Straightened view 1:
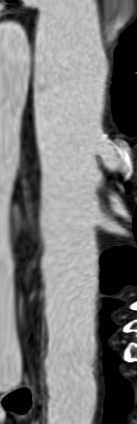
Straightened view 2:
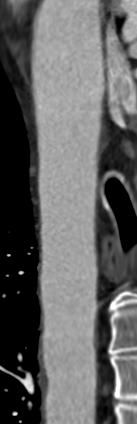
Straightened (curved planar) CT angiogram reformats of the aorta in two planes at right angles.
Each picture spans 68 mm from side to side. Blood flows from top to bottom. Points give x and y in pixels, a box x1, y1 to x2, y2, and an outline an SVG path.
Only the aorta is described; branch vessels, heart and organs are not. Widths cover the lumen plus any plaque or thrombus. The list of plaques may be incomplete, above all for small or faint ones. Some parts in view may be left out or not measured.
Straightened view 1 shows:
Aorta from the ascending part to the descending thoracic part x1=23 y1=0 x2=107 y2=423: slightly wide in the ascending part (borderline), with no dissection or stenosis, greatest width here about 36 mm. Non-calcified plaque or thrombus: (x=44, y=348); (x=45, y=391); (x=94, y=370).
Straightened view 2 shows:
Aorta from the ascending part to the descending thoracic part x1=33 y1=0 x2=104 y2=423: borderline calibre in the ascending part; not dissected or narrowed, greatest width here about 36 mm. Non-calcified plaque or thrombus: (x=45, y=380).
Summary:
Borderline calibre of the ascending aorta. Atherosclerosis, with non-calcified plaque or thrombus.